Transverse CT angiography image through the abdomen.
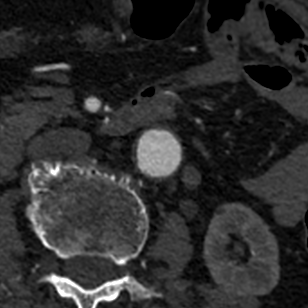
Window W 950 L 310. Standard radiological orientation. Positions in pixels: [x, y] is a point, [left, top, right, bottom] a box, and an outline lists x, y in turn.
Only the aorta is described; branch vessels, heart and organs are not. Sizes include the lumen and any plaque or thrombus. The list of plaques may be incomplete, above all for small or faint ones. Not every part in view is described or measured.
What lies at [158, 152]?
Contrast-filled lumen of the abdominal aorta.
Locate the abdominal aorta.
[133, 125, 184, 178].
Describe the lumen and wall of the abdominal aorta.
Contrast-filled lumen: [158, 152], near 440 HU.
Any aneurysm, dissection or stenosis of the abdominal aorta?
Single lumen, without aneurysm or stenosis.